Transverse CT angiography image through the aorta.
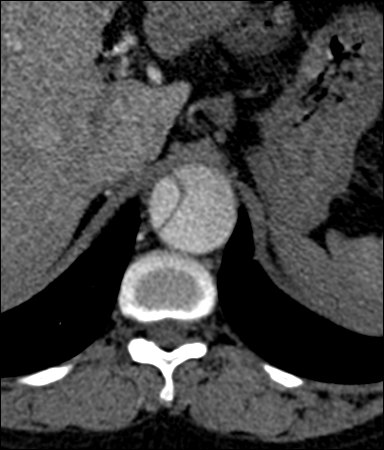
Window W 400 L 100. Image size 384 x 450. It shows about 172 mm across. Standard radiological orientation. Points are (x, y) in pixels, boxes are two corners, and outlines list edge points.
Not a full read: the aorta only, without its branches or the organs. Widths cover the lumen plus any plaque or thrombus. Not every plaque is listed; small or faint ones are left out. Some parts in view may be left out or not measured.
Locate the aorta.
Outline (185, 165) (215, 170) (227, 182) (233, 200) (234, 221) (227, 237) (219, 245) (205, 252) (173, 248) (152, 223) (150, 200) (156, 183).
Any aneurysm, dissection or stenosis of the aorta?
Dissection, with two lumens.
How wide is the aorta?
Measuring 39 by 38 mm.
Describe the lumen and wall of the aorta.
True lumen: (165, 198), along the right wall, near 160 HU. False lumen: (200, 224), near 160 HU.